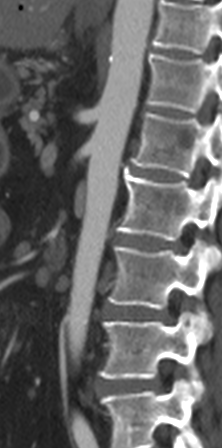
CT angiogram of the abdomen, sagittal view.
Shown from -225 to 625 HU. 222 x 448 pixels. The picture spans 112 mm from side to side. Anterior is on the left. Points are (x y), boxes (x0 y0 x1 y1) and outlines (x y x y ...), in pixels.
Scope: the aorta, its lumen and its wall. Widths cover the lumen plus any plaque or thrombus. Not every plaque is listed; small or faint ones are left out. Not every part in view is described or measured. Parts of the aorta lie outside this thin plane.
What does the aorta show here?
Aorta from the descending thoracic part to the abdominal part outline (119 0 151 0 150 16 134 106 117 162 114 193 97 256 88 320 80 341 73 342 70 309 79 246 87 217 87 184 93 155 89 151 99 121 98 107 110 76 111 64 107 58 113 55 114 13): not aneurysmal, dissected or narrowed, up to about 17 mm wide on this picture. Wall calcification: (111 58).